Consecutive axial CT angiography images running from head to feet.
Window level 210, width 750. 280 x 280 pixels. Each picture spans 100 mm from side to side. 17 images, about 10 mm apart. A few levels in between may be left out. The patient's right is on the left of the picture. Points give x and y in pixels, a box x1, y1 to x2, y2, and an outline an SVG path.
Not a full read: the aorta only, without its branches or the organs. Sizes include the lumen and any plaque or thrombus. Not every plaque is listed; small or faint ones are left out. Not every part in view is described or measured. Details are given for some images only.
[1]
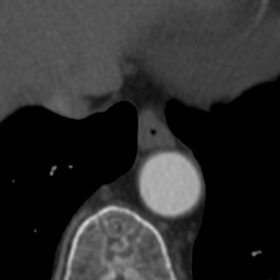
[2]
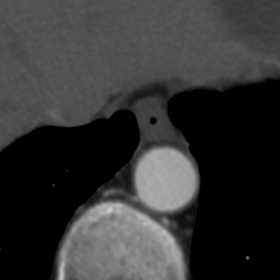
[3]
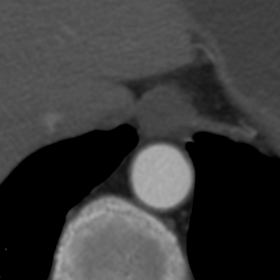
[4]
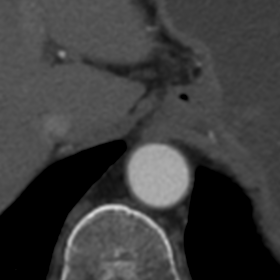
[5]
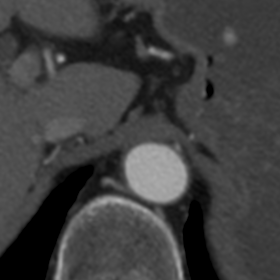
Image 2. Aorta x1=137 y1=149 x2=192 y2=208: no aneurysm, dissection or stenosis, diameter about 21 mm.
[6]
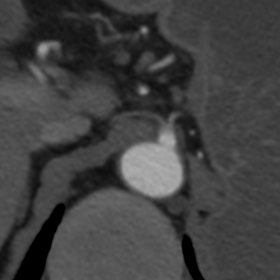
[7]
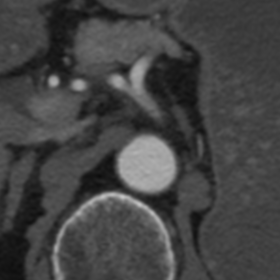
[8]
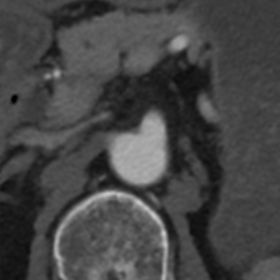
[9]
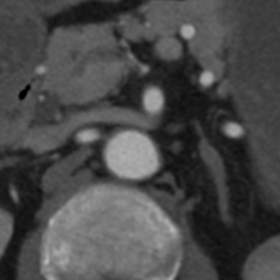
Image 6. Abdominal aorta x1=122 y1=144 x2=179 y2=193: not aneurysmal, dissected or narrowed, 22 x 18 mm.
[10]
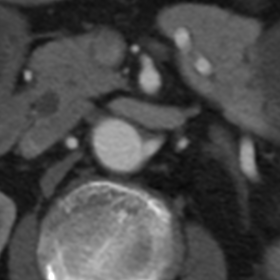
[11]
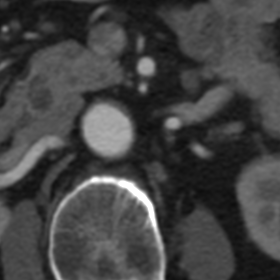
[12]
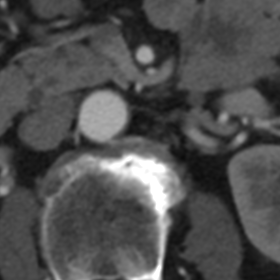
Image 11. Abdominal aorta x1=85 y1=101 x2=132 y2=152: not aneurysmal, dissected or narrowed, diameter about 18 mm. Non-calcified plaque or thrombus: (x=123, y=109), along the left anterior wall.
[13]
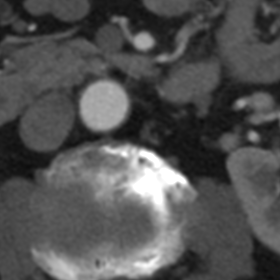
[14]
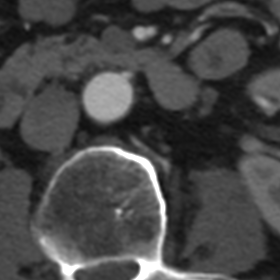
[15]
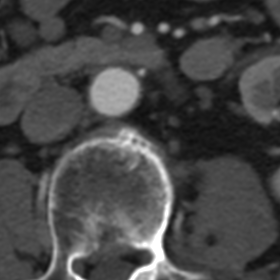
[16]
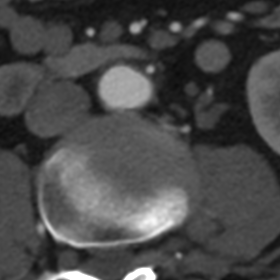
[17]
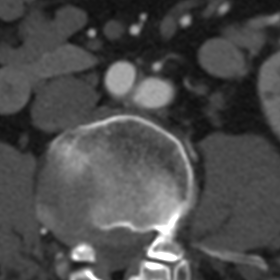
Image 16. Abdominal aorta x1=102 y1=67 x2=147 y2=105: single lumen, without aneurysm or stenosis, measuring 17 by 14 mm.
IMPRESSION
No aneurysm, dissection or stenosis on these images. Atherosclerosis, with non-calcified plaque or thrombus.